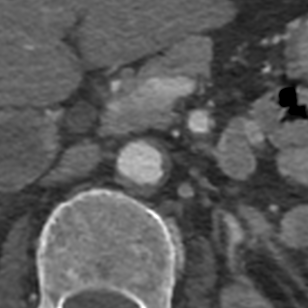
CT angiography of the abdomen, axial slice.
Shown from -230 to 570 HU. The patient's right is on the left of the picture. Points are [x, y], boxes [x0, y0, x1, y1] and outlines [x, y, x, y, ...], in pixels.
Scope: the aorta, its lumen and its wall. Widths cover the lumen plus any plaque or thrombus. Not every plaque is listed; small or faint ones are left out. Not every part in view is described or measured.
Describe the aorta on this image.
[{"segment": "abdominal aorta", "location": "[119, 144, 161, 182]", "finding": "single lumen, without aneurysm or stenosis"}]